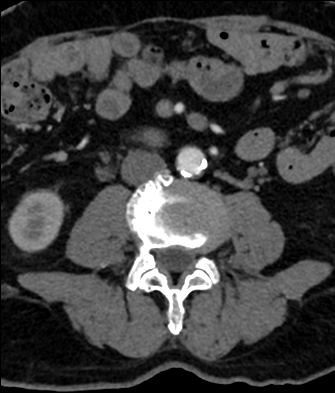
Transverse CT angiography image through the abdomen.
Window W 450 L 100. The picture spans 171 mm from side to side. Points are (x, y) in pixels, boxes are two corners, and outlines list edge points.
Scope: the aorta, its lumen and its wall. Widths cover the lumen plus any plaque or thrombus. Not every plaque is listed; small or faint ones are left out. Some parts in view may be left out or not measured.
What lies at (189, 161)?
Patent lumen of the abdominal aorta.
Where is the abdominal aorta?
(178, 149)-(206, 177).
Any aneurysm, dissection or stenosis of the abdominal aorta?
Single lumen, without aneurysm or stenosis.
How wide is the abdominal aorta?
16 x 15 mm.
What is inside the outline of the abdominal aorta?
Patent lumen: outline (189, 149) (195, 149) (202, 155) (199, 159) (201, 165) (195, 174) (179, 168) (179, 155). Calcified plaque: (185, 174), on the right posterior side; (204, 163), on the left side.